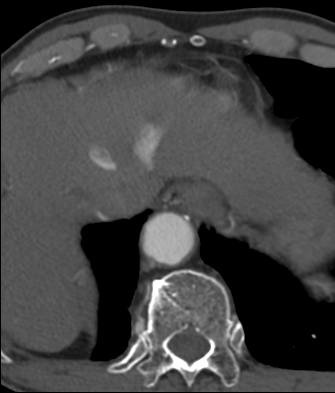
Transverse CT angiography image through the aorta.
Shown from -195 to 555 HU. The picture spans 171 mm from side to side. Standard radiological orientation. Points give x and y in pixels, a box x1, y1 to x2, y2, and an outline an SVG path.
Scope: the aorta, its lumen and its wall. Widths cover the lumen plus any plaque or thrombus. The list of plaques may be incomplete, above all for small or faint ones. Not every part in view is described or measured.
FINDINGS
Aorta outline M161 214L186 215L195 230L197 244L194 252L180 265H161L144 250L145 226L154 217Z: no aneurysm, dissection or stenosis, about 28 mm across.
IMPRESSION
No aneurysm, dissection or stenosis here.